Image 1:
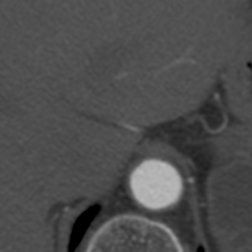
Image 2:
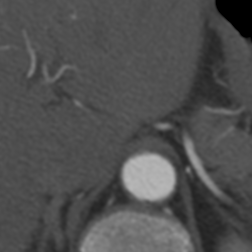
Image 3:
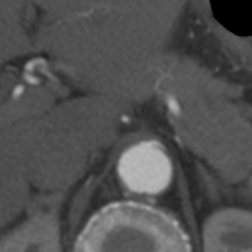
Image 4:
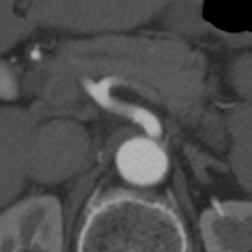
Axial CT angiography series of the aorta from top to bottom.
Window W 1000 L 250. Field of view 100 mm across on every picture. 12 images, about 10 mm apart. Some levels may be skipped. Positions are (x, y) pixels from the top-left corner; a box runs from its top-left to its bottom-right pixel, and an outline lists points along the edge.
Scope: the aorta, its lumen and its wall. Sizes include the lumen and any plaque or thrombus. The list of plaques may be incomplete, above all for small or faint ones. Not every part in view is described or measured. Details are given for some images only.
Image 2. Aorta (123, 152)-(174, 200): not aneurysmal, dissected or narrowed, measuring 22 by 19 mm.
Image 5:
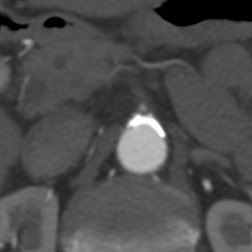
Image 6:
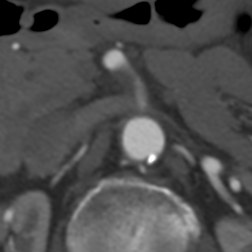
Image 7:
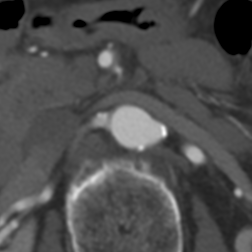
Image 6. Aorta (123, 117)-(164, 163): not aneurysmal, dissected or narrowed, measuring 19 by 16 mm. Wall calcification: (151, 158), on the left posterior side.
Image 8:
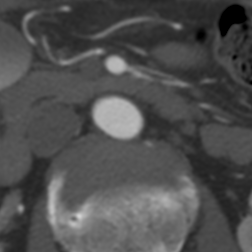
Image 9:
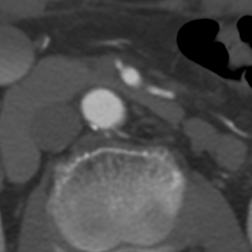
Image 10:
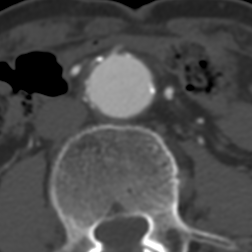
Image 10. Abdominal aorta (82, 51)-(155, 117): aneurysmal dilatation, diameter about 28 mm. Non-calcified plaque or thrombus: (88, 71), on the right side. Wall calcification: (99, 59), along the right anterior wall; (152, 90), on the left side.
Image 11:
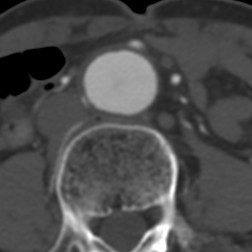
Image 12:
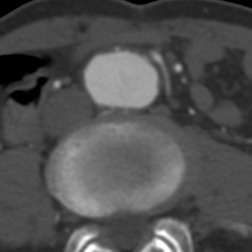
Image 11. Abdominal aorta (79, 44)-(160, 117): aneurysmal dilatation, diameter about 31 mm. Patent lumen: (121, 82). Non-calcified plaque or thrombus: (102, 113), on the right posterior side; (113, 47), on the anterior side.
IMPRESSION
Aneurysm of the abdominal aorta, seen from images 10 to 12, widest on image 11 (short axis about 29 mm). Calcified plaque and non-calcified plaque or thrombus.